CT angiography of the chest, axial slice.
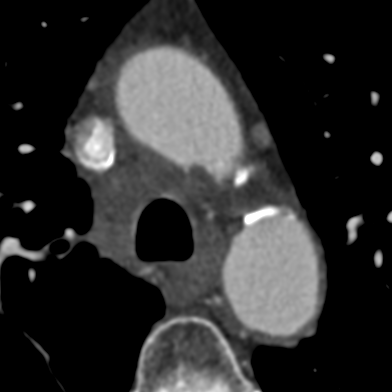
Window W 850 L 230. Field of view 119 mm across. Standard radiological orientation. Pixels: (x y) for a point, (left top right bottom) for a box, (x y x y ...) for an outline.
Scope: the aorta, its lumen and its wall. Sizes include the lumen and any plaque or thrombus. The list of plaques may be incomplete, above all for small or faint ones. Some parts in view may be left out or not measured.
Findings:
Ascending aorta outline (159 48 179 50 200 63 226 93 243 132 243 152 250 161 250 172 240 184 216 186 205 177 183 173 170 157 139 140 127 126 118 105 118 82 123 68 136 55): no aneurysm, dissection or stenosis, cut lengthwise, about 29 mm wide. Patent lumen: near 360 HU. Non-calcified wall material: (199 171). Calcified plaque: (240 179).
Descending aorta outline (262 205 285 205 301 223 316 258 314 313 291 334 272 334 249 327 233 309 224 286 224 265 240 232 240 216): single lumen, without aneurysm or stenosis, about 28 mm wide, cut at a slant. Calcified plaque: (249 218), along the anterior wall.
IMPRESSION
No aneurysm, dissection or stenosis here. Atherosclerosis, with calcified and non-calcified wall material.